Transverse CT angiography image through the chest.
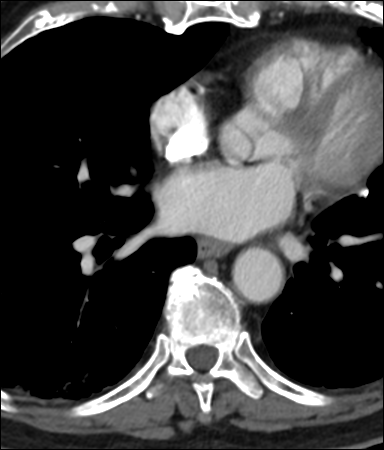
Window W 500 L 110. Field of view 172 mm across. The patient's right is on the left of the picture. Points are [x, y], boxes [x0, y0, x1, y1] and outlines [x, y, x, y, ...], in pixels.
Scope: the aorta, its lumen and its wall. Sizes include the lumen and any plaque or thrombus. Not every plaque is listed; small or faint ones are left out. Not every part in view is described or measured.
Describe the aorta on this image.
Descending aorta [231, 251, 287, 300]: not aneurysmal, dissected or narrowed, diameter about 24 mm. Patent lumen: [257, 274], about 210 HU. Non-calcified plaque or thrombus: [239, 293], on the right posterior side; [283, 283], along the left wall.